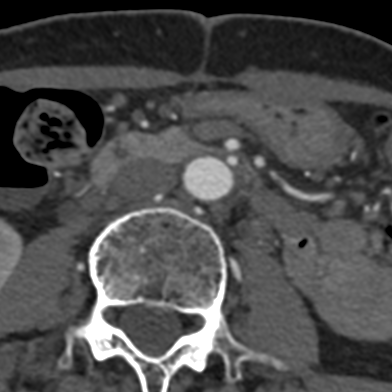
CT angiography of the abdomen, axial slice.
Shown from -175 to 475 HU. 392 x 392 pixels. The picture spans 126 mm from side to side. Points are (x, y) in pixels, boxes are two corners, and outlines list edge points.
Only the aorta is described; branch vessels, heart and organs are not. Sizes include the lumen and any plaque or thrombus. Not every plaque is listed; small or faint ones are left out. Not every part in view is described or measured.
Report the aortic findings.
Abdominal aorta (183, 157)-(234, 199): no aneurysm, dissection or stenosis, 17 x 14 mm.